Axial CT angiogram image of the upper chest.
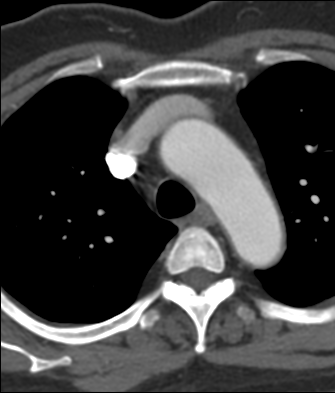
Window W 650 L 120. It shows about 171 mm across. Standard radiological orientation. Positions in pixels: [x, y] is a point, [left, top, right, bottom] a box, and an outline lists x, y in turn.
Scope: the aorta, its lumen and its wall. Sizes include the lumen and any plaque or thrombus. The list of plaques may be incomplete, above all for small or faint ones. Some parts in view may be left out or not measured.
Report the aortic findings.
Aortic arch outline [185, 119, 197, 119, 217, 128, 251, 163, 264, 186, 278, 216, 281, 231, 279, 251, 266, 264, 256, 265, 242, 257, 212, 207, 188, 180, 174, 173, 165, 164, 161, 156, 162, 139, 174, 123]: not aneurysmal, dissected or narrowed, cut lengthwise, about 30 mm wide. Patent lumen: about 270 HU.